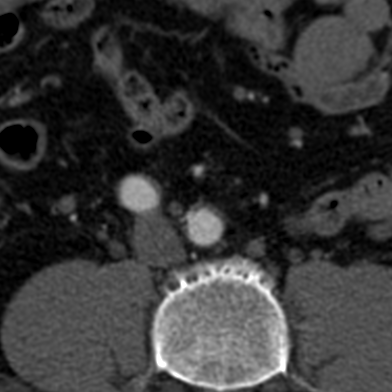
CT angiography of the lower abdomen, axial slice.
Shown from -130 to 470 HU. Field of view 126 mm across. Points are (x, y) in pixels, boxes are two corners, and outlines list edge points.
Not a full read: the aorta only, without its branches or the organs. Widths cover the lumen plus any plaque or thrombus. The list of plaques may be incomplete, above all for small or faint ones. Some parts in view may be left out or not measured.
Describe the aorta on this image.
Left iliac artery (204, 223): no dissection or stenosis seen.